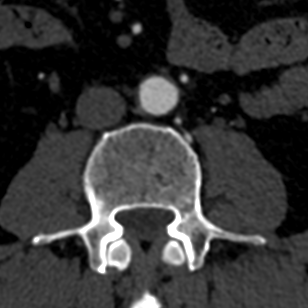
Transverse CT angiography image through the abdomen.
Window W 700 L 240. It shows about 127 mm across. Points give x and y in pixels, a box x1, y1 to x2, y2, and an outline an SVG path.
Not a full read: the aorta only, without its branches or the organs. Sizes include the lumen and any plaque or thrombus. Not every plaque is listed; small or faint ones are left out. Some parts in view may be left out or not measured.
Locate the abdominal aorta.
x1=141 y1=78 x2=177 y2=113.
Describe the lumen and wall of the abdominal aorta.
Patent lumen: about 340 HU.
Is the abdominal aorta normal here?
Single lumen, without aneurysm or stenosis.
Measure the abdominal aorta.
Measuring 16 by 15 mm.